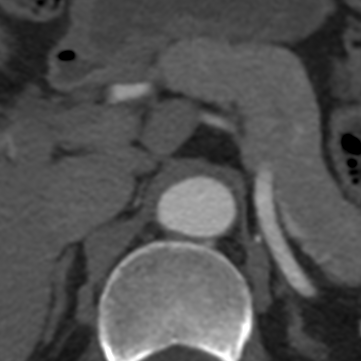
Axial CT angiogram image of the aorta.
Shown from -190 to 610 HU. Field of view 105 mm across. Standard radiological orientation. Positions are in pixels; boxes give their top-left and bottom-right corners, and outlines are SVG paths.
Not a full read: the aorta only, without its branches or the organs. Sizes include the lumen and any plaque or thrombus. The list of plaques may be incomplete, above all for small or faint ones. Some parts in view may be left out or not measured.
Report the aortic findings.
[{"segment": "aorta", "location": "x1=160 y1=179 x2=232 y2=236", "finding": "unremarkable", "size": "short axis about 17 mm (oblique cut)"}]